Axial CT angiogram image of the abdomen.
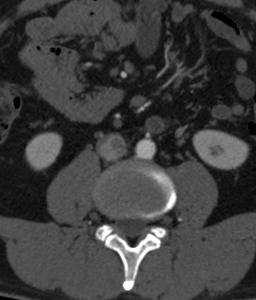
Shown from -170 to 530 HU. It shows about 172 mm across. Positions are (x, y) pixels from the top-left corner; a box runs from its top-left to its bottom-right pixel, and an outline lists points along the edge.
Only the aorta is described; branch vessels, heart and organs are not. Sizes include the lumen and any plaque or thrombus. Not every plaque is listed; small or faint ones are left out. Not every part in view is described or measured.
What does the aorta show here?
Abdominal aorta outline (143, 140) (149, 140) (154, 146) (154, 151) (149, 157) (140, 157) (137, 154) (137, 145): normal, 13 x 12 mm.